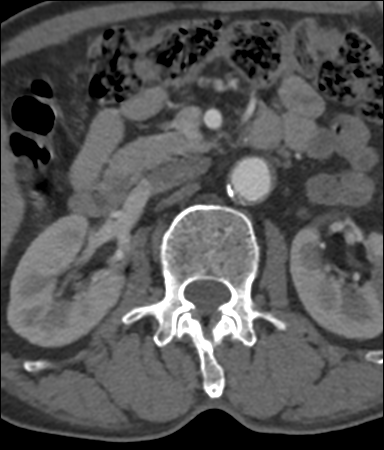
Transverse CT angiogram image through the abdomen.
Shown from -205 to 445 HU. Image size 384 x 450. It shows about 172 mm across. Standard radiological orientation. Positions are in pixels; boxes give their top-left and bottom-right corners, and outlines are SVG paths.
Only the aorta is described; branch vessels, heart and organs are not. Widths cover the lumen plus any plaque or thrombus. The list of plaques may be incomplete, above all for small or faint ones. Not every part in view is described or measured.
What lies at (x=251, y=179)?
Lumen of the abdominal aorta.
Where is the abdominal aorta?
x1=227 y1=159 x2=273 y2=206.
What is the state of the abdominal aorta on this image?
No aneurysm, dissection or stenosis.
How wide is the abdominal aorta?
About 21 mm across.
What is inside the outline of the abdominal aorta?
Lumen: near 240 HU. Wall calcification: (x=230, y=192), on the right side.